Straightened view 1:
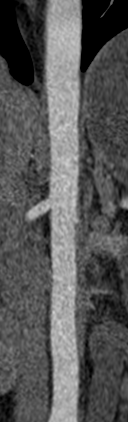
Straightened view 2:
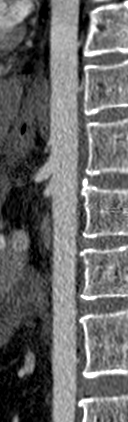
CT angiography: the aorta straightened along its center line, two perpendicular views.
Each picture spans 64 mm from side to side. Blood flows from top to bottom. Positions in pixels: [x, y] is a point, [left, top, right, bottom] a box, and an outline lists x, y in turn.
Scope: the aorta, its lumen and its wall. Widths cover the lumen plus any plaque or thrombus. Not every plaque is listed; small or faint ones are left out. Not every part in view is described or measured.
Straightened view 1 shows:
Aorta from the descending thoracic part to the abdominal part outline [49, 0, 80, 1, 78, 219, 74, 224, 77, 277, 74, 325, 79, 368, 76, 421, 49, 421, 54, 400, 50, 335, 52, 226, 51, 209, 46, 203, 52, 158, 45, 85]: single lumen, without aneurysm or stenosis, up to about 17 mm wide on this picture.
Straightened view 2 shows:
Aorta from the descending thoracic part to the abdominal part outline [51, 0, 79, 0, 74, 277, 77, 394, 74, 421, 51, 421, 54, 223, 53, 201, 46, 189, 50, 179, 42, 171, 51, 149]: no aneurysm, dissection or stenosis, greatest width here about 16 mm.
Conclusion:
No aneurysm, dissection or stenosis here.